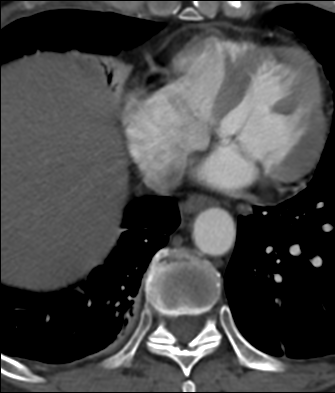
Axial CT angiography image of the chest.
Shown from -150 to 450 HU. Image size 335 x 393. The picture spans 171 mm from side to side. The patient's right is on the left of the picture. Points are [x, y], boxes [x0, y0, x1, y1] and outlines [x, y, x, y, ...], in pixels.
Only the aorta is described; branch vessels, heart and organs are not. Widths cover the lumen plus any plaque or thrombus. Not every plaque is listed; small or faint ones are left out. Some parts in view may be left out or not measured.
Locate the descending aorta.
[195, 210, 232, 253].
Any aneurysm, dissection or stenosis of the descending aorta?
Not aneurysmal, dissected or narrowed.
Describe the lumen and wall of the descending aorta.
Contrast-filled lumen: near 250 HU.
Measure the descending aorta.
23 x 19 mm.